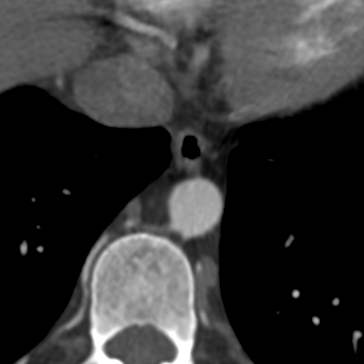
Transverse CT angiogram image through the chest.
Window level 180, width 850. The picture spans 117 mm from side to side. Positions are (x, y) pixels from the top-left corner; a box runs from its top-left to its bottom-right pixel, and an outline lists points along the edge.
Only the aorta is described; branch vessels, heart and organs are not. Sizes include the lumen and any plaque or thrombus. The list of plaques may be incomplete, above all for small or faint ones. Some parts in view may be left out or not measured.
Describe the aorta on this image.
Descending thoracic aorta (171, 179)-(220, 226): normal, 17 x 15 mm.